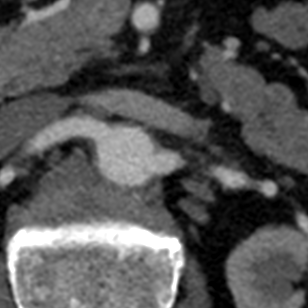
Axial CT angiography image of the abdomen.
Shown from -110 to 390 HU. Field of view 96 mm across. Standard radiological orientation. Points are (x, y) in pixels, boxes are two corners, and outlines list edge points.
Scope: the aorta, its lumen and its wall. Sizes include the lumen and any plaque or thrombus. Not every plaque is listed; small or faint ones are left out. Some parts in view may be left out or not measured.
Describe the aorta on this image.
Abdominal aorta (97, 125)-(164, 187): single lumen, without aneurysm or stenosis, measuring 22 by 18 mm.